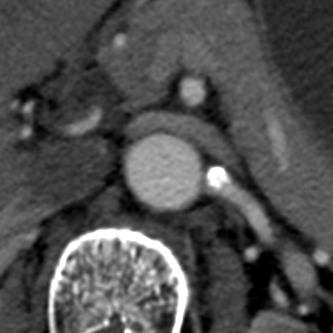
Axial CT angiogram image of the abdomen.
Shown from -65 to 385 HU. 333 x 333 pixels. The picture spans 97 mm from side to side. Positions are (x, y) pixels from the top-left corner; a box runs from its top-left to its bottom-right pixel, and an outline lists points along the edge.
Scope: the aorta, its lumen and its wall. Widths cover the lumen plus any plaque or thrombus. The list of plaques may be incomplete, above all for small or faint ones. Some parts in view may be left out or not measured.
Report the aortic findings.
Abdominal aorta (125, 135)-(205, 208): no aneurysm, dissection or stenosis, diameter about 22 mm.